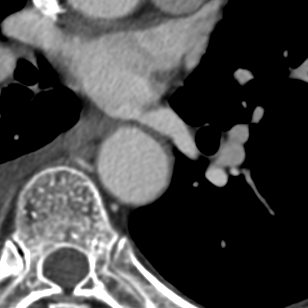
CT angiography of the chest, axial slice.
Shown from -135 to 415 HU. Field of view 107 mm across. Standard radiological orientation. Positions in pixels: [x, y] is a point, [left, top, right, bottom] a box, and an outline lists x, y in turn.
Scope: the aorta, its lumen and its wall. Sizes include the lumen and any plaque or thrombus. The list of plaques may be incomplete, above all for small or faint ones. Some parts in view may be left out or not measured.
FINDINGS
Descending thoracic aorta [97, 127, 171, 202]: single lumen, without aneurysm or stenosis, diameter about 26 mm.
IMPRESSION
No aneurysm, dissection or stenosis here.